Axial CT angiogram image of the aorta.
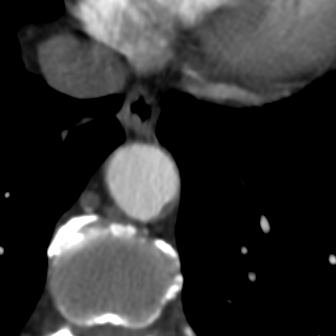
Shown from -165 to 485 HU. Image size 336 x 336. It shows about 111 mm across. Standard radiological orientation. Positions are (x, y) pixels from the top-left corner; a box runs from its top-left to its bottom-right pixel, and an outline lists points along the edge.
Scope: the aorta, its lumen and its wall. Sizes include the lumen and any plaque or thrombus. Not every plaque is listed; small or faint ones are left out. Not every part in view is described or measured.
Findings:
Aorta (108, 144)-(176, 218): single lumen, without aneurysm or stenosis, diameter about 24 mm.
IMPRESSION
No aneurysm, dissection or stenosis here.